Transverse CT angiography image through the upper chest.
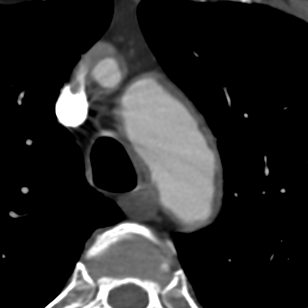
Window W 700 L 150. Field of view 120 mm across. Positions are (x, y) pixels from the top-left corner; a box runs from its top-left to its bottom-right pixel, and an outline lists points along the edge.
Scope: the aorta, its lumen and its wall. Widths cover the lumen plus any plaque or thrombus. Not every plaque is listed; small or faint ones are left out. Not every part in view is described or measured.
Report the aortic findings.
Aortic arch outline (147, 83) (155, 83) (187, 112) (213, 155) (210, 210) (204, 219) (186, 221) (161, 200) (161, 191) (152, 177) (149, 164) (137, 150) (137, 143) (128, 136) (123, 102): single lumen, without aneurysm or stenosis, seen along its length, about 24 mm in width.